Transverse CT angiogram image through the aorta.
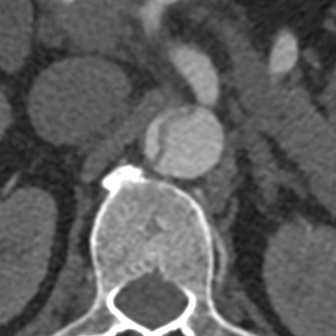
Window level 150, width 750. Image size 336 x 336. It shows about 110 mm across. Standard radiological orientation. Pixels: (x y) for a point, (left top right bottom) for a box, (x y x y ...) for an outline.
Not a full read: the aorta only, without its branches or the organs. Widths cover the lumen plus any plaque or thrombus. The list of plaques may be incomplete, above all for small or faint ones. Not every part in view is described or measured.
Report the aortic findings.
Aorta outline (198 100 210 104 210 111 221 126 223 148 219 160 200 175 159 169 146 154 146 131 150 123 167 110 188 108): dissected, with a true and a false lumen, about 25 mm across. True lumen: outline (163 114 167 115 167 121 159 125 155 158 149 159 146 131 150 123), along the right wall, about 270 HU. False lumen: (193 144), near 250 HU.